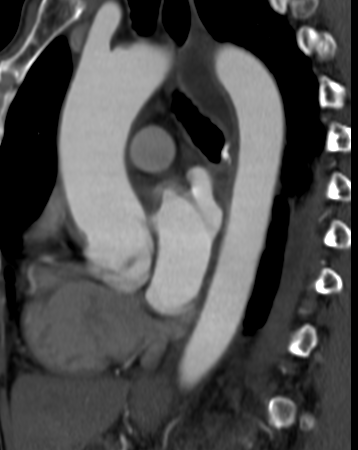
Oblique sagittal (candy-cane) CT angiography reformat of the thoracic aorta.
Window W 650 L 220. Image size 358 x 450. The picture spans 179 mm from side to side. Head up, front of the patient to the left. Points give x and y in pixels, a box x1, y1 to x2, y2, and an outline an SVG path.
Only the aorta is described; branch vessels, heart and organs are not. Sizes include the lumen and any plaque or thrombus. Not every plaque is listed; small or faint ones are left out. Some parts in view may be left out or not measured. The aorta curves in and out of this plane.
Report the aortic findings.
Ascending aorta x1=60 y1=46 x2=167 y2=252: borderline in width, below aneurysm size; no dissection or stenosis, greatest width here about 35 mm.
Descending aorta outline M224 48L244 53L267 73L281 112V139L261 244L239 319L216 358L194 380H187L184 373L186 351L217 272L231 219L239 169V114L216 67L217 57Z: single lumen, without aneurysm or stenosis, up to about 21 mm wide on this picture.